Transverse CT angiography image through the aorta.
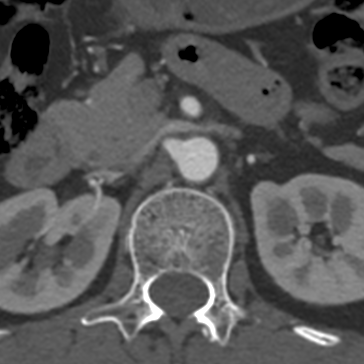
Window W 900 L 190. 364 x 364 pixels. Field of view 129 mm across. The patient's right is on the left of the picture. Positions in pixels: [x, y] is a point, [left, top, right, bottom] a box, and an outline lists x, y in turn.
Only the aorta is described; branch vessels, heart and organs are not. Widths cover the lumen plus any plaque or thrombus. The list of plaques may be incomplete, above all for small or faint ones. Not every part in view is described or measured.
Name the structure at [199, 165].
Patent lumen of the aorta.
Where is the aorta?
[177, 138, 217, 180].
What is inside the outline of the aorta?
Patent lumen: about 380 HU.
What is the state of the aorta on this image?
Not aneurysmal, dissected or narrowed.
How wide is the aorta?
Measuring 16 by 15 mm.